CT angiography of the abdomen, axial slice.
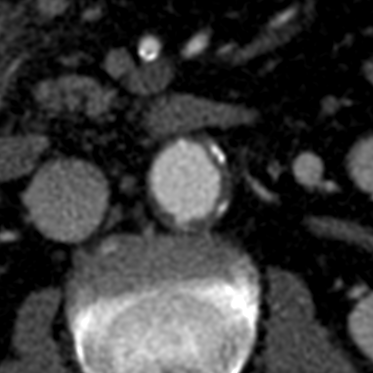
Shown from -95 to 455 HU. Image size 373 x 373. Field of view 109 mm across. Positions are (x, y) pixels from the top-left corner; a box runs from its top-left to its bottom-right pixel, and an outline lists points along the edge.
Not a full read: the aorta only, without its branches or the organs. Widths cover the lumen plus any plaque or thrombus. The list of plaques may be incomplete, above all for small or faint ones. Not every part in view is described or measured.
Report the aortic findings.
Abdominal aorta: (150, 142)-(230, 230)
- finding: no aneurysm, dissection or stenosis
- size: diameter about 25 mm
- contrast-filled lumen: outline (178, 142) (201, 146) (220, 177) (211, 209) (204, 216) (192, 216) (182, 222) (176, 221) (175, 215) (157, 200) (151, 180) (159, 156)
- non-calcified wall material: (167, 216), on the right posterior side; outline (212, 209) (218, 216) (215, 221) (201, 228) (189, 226) (192, 217) (204, 217), on the posterior side; outline (223, 166) (230, 170) (230, 199) (224, 207) (214, 205) (221, 179) (218, 169), on the left side
- calcified plaque: (221, 157), along the left anterior wall